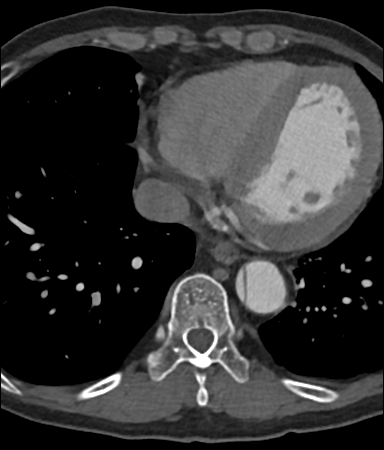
Transverse CT angiography image through the chest.
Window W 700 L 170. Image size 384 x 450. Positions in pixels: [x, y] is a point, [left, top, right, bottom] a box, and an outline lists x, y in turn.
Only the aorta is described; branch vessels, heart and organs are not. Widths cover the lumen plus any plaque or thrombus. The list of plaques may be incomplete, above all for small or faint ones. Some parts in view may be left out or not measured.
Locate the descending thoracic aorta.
[236, 260, 285, 312].
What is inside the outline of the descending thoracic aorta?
True lumen: outline [243, 266, 246, 273, 243, 277, 246, 279, 246, 289, 245, 296, 240, 300, 236, 289, 236, 277], along the right wall, about 280 HU. False lumen: [266, 289], about 290 HU.
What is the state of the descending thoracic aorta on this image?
Dissection.